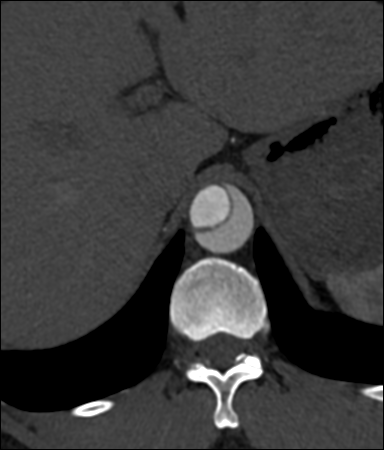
Axial CT angiography image of the aorta.
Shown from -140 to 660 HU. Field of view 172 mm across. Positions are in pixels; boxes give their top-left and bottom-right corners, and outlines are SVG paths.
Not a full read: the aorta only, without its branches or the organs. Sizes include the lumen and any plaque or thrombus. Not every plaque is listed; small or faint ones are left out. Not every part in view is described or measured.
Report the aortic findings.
Aorta outline M209 186L236 189L245 198L251 210V228L248 234L238 246L227 251H213L203 245L197 239V230L192 224L191 207L194 199Z: dissection, with two lumens, about 29 mm across. True lumen: outline M209 186H218L225 190L229 202L228 214L214 225L197 227L192 224L191 207L195 197Z, along the right anterior wall, about 370 HU. False lumen: (x=231, y=234), along the left posterior wall, about 270 HU.